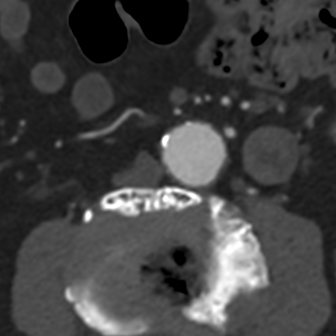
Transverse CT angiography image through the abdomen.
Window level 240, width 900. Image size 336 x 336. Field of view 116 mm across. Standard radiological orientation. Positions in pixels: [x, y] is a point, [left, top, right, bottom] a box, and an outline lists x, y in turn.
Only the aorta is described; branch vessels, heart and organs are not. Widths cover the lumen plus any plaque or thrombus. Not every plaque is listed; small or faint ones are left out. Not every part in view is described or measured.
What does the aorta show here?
Abdominal aorta [161, 119, 226, 186]: single lumen, without aneurysm or stenosis, about 23 mm across. Wall calcification: [165, 139], on the right anterior side.